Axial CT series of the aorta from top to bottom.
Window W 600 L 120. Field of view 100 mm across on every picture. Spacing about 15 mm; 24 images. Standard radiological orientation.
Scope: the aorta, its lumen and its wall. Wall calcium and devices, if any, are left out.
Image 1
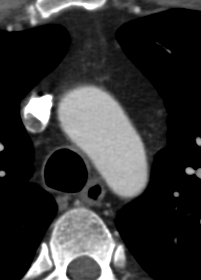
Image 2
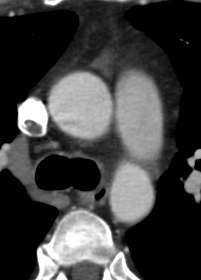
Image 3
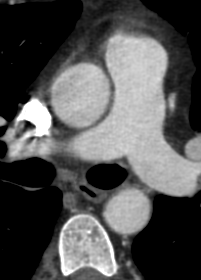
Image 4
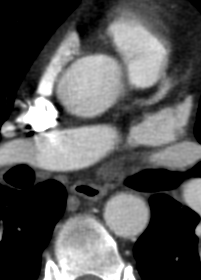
Images 1-4 pass through the ascending aorta, aortic arch and descending aorta.
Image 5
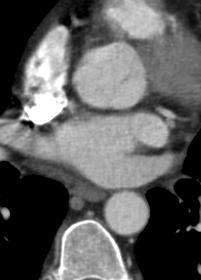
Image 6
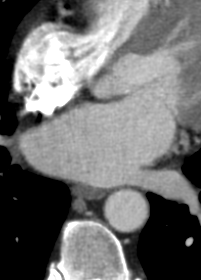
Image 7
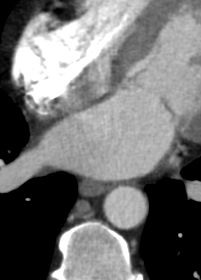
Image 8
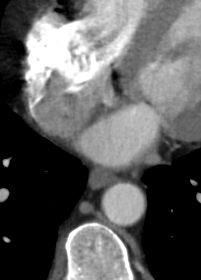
Images 5-8 pass through the proximal ascending aorta and descending aorta.
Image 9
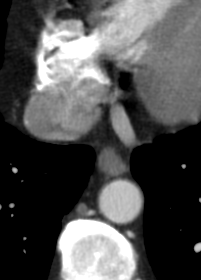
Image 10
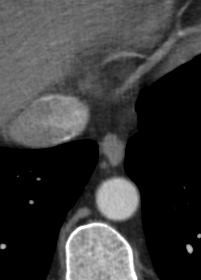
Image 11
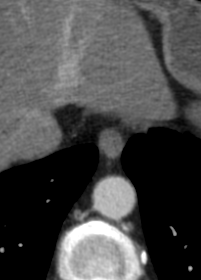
Images 9 to 11: descending aorta.
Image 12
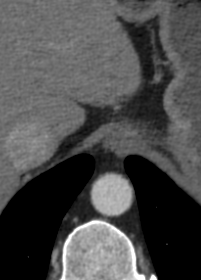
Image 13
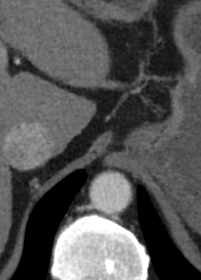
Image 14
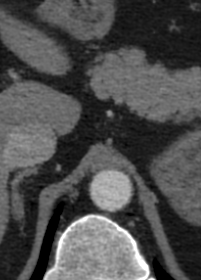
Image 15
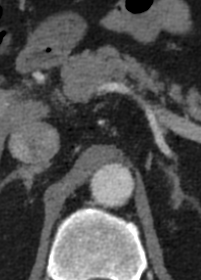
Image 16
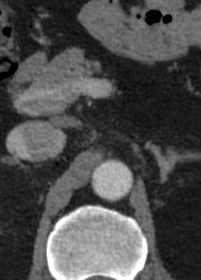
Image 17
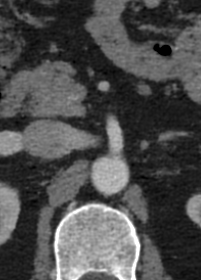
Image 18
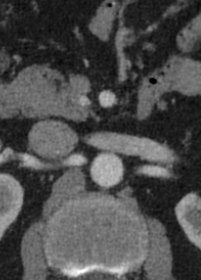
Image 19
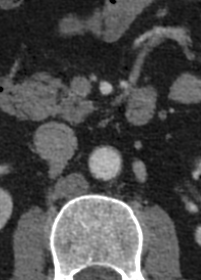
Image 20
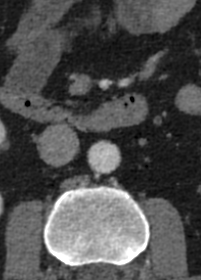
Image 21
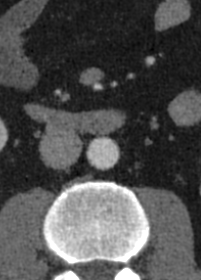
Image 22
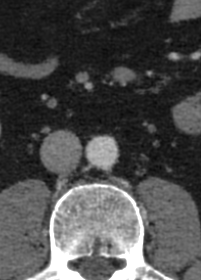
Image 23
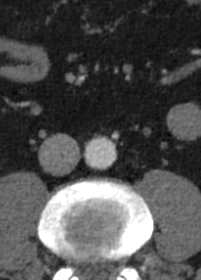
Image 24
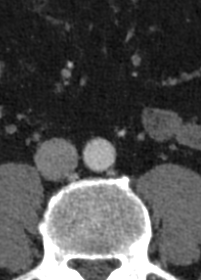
Images 22-24 pass through the abdominal aorta.
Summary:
Contrast-enhanced, arterial phase. The aortic blood measures about 230 HU. Normal aorta of an adult under 30.